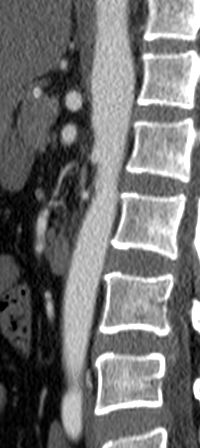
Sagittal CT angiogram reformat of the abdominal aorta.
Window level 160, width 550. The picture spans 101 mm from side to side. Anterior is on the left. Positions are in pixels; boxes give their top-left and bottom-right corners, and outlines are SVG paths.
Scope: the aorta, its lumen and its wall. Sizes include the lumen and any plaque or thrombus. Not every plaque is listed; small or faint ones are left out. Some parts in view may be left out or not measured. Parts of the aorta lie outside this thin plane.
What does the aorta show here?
Aorta from the descending thoracic part to the abdominal part outline M96 0H128L126 35L134 73L133 99L116 179L119 196L96 285L91 325L77 382L81 407H63L70 388L64 351L65 290L82 224L97 192L98 164L92 161L96 136L92 122L94 108L90 76L97 40Z: not aneurysmal, dissected or narrowed, greatest width here about 19 mm.